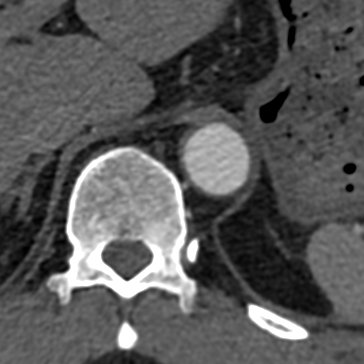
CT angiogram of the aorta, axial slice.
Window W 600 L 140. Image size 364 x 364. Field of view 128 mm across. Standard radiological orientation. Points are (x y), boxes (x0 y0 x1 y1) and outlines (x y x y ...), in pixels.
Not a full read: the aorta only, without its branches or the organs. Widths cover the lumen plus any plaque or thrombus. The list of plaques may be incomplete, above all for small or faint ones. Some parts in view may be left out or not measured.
Aorta:
Aorta outline (198 124 222 124 242 140 247 167 244 180 237 187 226 192 206 190 183 165 180 142 183 135): no aneurysm, dissection or stenosis, 26 x 22 mm. Non-calcified wall material: (185 140), on the right anterior side, about 60 HU.
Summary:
No aneurysm, dissection or stenosis here. Atherosclerosis, with non-calcified plaque or thrombus.